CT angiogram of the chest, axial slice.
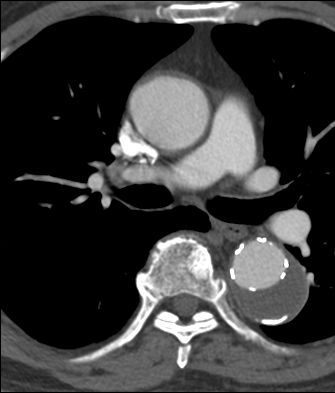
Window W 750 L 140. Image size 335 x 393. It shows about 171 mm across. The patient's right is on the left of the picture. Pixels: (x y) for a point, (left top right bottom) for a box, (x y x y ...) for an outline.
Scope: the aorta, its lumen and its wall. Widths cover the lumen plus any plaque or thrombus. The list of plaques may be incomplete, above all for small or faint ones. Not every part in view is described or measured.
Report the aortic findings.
[{"segment": "proximal ascending aorta", "location": "outline (156 76 176 77 191 81 202 90 206 98 209 109 207 124 203 133 189 146 175 150 152 148 138 133 131 114 131 96 139 85)", "finding": "mild dilatation", "size": "measuring 41 by 38 mm"},
{"segment": "descending thoracic aorta", "location": "outline (250 241 260 244 265 242 276 244 291 255 306 277 304 302 299 311 285 321 271 317 256 319 245 313 238 304 232 288 232 262 234 252)", "finding": "dissected segment", "size": "measuring 44 by 37 mm", "true lumen": "outline (250 241 256 241 259 245 266 245 268 242 275 244 286 259 283 262 285 270 281 274 281 278 269 287 254 289 252 286 246 289 233 279 236 276 233 257 240 254 245 248 245 244), on the right anterior side", "non-calcified plaque or thrombus": "(283 297), on the left posterior side, about 30 HU"}]